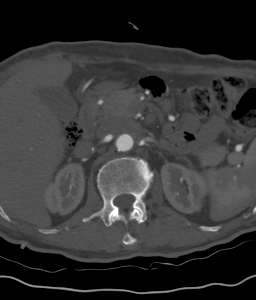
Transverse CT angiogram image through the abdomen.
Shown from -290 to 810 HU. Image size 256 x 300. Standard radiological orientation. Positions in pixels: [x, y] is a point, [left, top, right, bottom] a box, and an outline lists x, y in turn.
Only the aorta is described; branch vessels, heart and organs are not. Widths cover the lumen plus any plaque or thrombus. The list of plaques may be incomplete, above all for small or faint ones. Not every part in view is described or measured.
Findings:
Abdominal aorta [116, 134, 133, 151]: not aneurysmal, dissected or narrowed. Contrast-filled lumen: near 460 HU.
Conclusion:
No aneurysm, dissection or stenosis here.